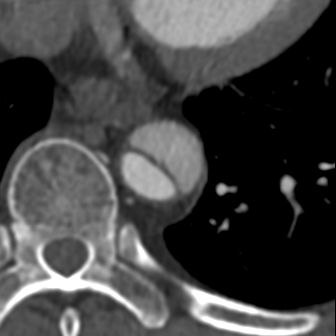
Transverse CT angiogram image through the chest.
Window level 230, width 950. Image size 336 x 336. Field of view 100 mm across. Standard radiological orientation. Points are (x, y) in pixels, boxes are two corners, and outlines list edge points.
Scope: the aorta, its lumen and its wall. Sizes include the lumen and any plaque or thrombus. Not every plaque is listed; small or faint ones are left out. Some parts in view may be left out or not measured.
FINDINGS
Descending thoracic aorta (122, 123)-(202, 199): dissected, with a true and a false lumen, 24 x 23 mm. True lumen: (144, 178), on the right posterior side, about 410 HU. False lumen: outline (148, 123) (174, 123) (200, 147) (202, 169) (186, 192) (178, 187) (176, 176) (163, 161) (131, 144) (133, 133), along the left anterior wall, about 300 HU.
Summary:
Dissection of the descending thoracic aorta.